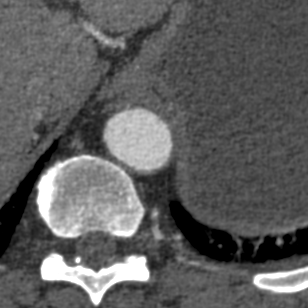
Axial CT image of the aorta.
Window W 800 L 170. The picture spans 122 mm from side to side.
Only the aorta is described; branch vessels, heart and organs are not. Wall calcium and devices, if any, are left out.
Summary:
This is an arterial-phase CT angiogram. The aortic blood measures about 370 HU. No aneurysm or dissection.